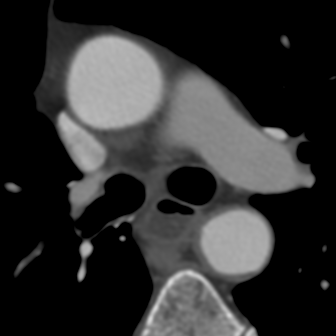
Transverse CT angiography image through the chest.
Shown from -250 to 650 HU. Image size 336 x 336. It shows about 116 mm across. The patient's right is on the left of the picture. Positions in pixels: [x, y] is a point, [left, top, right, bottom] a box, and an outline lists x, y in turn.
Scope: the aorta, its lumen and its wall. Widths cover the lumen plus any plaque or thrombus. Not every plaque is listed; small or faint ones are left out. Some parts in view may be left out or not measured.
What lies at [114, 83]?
Patent lumen of the ascending aorta.
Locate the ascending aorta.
Outline [99, 37, 119, 37, 137, 45, 154, 58, 160, 70, 162, 97, 146, 117, 129, 125, 94, 127, 86, 123, 70, 103, 68, 78, 72, 62, 86, 43].
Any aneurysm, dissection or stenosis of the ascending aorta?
Single lumen, without aneurysm or stenosis.
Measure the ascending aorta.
About 32 mm across.
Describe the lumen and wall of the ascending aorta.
Patent lumen: near 370 HU.
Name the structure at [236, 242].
Patent lumen of the descending thoracic aorta.
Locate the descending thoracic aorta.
Outline [227, 211, 250, 211, 258, 215, 270, 234, 264, 262, 242, 280, 212, 272, 196, 249, 200, 230, 211, 219].
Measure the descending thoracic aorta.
Diameter about 25 mm.
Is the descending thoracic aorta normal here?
Not aneurysmal, dissected or narrowed.
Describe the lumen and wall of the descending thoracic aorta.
Patent lumen: near 350 HU.